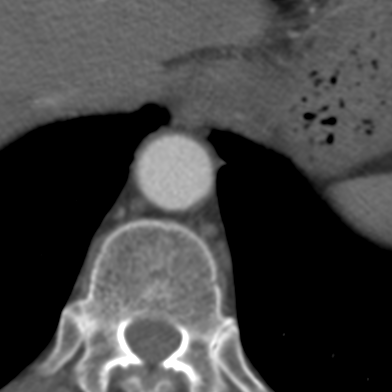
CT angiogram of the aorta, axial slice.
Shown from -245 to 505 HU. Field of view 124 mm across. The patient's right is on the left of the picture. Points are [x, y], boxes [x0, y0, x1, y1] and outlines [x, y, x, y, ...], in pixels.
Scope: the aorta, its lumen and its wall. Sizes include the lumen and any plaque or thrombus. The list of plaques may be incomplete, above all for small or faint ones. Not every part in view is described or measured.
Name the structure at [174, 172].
Contrast-filled lumen of the aorta.
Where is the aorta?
[138, 135, 211, 208].
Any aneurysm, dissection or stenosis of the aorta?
Single lumen, without aneurysm or stenosis.
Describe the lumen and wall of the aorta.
Contrast-filled lumen: near 280 HU.
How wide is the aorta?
24 x 23 mm.